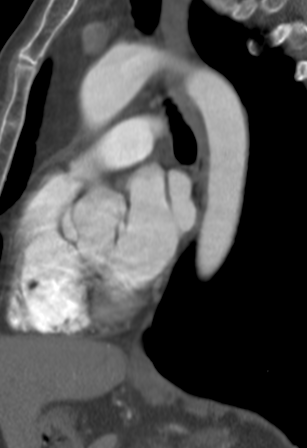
CT angiogram, oblique sagittal view along the aortic arch.
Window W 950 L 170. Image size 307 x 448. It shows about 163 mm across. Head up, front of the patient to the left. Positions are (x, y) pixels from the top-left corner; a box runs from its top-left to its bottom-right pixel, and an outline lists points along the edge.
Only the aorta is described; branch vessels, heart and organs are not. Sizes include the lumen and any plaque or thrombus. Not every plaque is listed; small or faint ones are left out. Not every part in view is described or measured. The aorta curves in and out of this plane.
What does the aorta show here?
Aorta from the ascending part to the arch outline (120, 43) (151, 47) (153, 50) (156, 49) (163, 53) (166, 61) (144, 80) (130, 100) (110, 120) (93, 128) (88, 126) (82, 107) (80, 93) (83, 81) (92, 66) (95, 66) (109, 50): no aneurysm, dissection or stenosis, greatest width here about 26 mm.
Descending aorta outline (193, 69) (194, 71) (199, 69) (209, 71) (228, 85) (237, 99) (245, 130) (244, 166) (234, 225) (225, 252) (216, 267) (208, 273) (201, 271) (199, 250) (201, 248) (201, 229) (208, 207) (211, 151) (202, 111) (187, 91) (187, 78): single lumen, without aneurysm or stenosis, greatest width here about 20 mm.